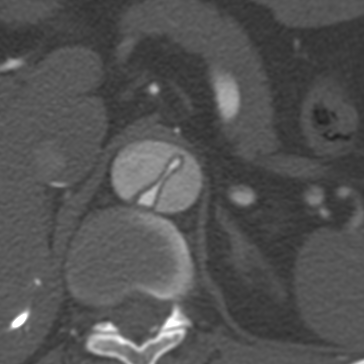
Transverse CT angiography image through the aorta.
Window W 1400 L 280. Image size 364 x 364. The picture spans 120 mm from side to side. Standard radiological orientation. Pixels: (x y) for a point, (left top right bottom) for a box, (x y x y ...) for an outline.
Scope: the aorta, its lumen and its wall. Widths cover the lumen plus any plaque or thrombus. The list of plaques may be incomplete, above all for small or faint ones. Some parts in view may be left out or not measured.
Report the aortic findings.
Aorta: outline (136 140 157 140 179 146 200 165 202 186 198 196 183 211 157 213 144 204 124 200 115 191 111 183 113 161 126 144)
- finding: dissection
- size: measuring 31 by 23 mm
- true lumen: outline (173 154 182 161 159 190 159 198 151 206 139 204 142 190 149 189 164 167 170 166 168 160), near 430 HU
- false lumen: (181 190), nearly circumferential, near 330 HU